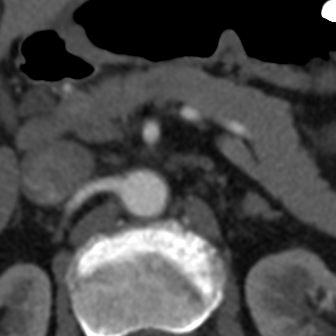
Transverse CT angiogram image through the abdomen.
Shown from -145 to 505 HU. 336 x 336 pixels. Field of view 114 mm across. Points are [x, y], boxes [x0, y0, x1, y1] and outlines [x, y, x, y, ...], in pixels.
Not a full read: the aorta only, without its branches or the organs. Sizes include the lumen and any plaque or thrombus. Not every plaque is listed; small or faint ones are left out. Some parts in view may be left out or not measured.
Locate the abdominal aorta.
[117, 166, 172, 221].
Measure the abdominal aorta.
About 19 mm across.
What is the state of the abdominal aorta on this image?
Single lumen, without aneurysm or stenosis.
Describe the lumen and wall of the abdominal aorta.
Lumen: about 280 HU.